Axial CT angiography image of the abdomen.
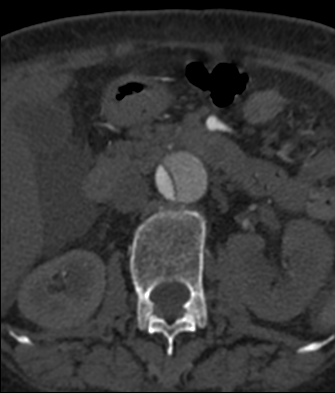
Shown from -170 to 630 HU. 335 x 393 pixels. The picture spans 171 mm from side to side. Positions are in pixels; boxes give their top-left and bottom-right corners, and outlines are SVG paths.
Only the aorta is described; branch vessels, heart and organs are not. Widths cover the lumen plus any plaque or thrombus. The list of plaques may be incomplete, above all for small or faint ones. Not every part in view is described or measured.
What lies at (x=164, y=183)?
True lumen of the abdominal aorta.
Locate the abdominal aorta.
Outline M180 152L194 156L202 164L206 173L205 189L193 201H172L166 198L156 185V169L168 156Z.
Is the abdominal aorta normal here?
Dissection.
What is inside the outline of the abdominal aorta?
True lumen: outline M160 165L164 166L172 181L175 192L173 195L176 197L174 201L166 198L156 185V169Z, along the right wall, about 320 HU. False lumen: outline M180 152L189 153L195 157L202 164L206 173L205 189L193 201L178 200L176 181L164 163L168 156Z, on the left side, about 180 HU.
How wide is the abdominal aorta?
About 26 mm across.